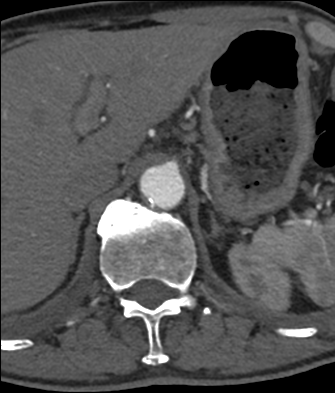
Axial CT angiogram image of the abdomen.
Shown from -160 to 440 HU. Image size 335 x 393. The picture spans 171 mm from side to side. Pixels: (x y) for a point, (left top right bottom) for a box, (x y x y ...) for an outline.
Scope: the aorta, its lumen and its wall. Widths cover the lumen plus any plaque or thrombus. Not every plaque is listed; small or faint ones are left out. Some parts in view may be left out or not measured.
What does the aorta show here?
Abdominal aorta outline (158 162 171 162 177 165 188 180 186 197 174 209 154 209 141 196 141 176 151 165): single lumen, without aneurysm or stenosis, measuring 25 by 25 mm. Lumen: outline (168 162 176 167 183 188 180 198 175 203 162 207 154 203 153 199 141 190 141 180 148 169 152 172 154 168 160 168). Non-calcified plaque or thrombus: (183 176), on the left side. Wall calcification: (151 200), on the right posterior side.